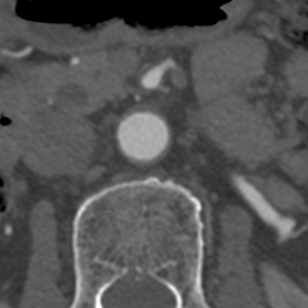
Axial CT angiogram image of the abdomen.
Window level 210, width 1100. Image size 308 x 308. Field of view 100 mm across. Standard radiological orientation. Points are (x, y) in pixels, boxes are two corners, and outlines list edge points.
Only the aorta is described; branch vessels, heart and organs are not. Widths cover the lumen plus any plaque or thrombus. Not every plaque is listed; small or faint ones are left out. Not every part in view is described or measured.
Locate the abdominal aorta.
(119, 113)-(166, 158).
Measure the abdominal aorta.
16 x 15 mm.
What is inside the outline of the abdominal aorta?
Patent lumen: near 400 HU.
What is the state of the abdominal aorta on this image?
Not aneurysmal, dissected or narrowed.